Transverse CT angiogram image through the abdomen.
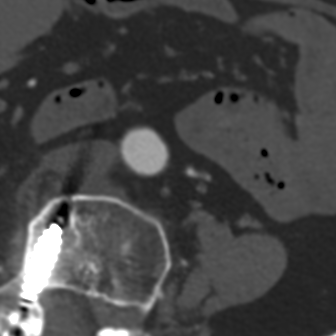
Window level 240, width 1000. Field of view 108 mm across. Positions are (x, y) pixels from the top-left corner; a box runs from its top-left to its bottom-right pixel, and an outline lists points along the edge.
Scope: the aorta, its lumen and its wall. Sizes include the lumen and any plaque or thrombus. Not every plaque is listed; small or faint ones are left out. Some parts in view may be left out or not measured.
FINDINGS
Abdominal aorta (121, 129)-(166, 174): single lumen, without aneurysm or stenosis, 16 x 14 mm. Contrast-filled lumen: near 360 HU.
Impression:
No aneurysm, dissection or stenosis here.